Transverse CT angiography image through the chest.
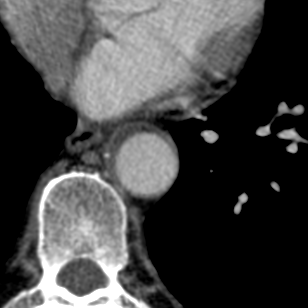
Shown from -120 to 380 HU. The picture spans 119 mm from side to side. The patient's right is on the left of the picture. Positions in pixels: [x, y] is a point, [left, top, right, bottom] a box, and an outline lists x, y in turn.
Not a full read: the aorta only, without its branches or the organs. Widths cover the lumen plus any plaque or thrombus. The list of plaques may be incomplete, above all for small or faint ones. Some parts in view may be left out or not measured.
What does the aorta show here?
Descending aorta [107, 125, 175, 193]: no aneurysm, dissection or stenosis, diameter about 27 mm. Contrast-filled lumen: [146, 164]. Non-calcified wall material: outline [133, 125, 159, 128, 172, 141, 173, 148, 169, 148, 156, 134, 137, 134, 120, 147, 116, 156, 117, 174, 113, 176, 109, 167, 110, 144, 125, 128], on the right anterior side, about 30 HU.